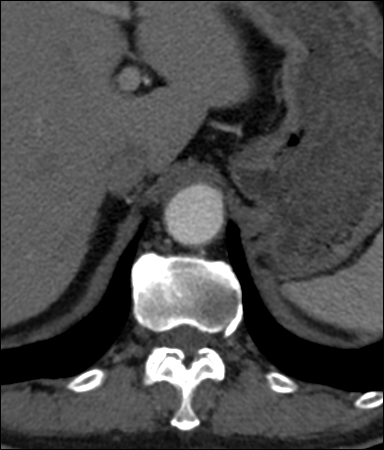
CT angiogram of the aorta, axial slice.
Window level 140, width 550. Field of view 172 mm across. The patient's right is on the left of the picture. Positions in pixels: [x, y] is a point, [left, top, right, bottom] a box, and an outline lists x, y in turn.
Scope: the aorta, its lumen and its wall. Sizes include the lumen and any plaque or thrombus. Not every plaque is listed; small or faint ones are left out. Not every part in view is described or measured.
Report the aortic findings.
Aorta [167, 185, 221, 243]: mild dilatation, measuring 28 by 24 mm. Patent lumen: about 210 HU.